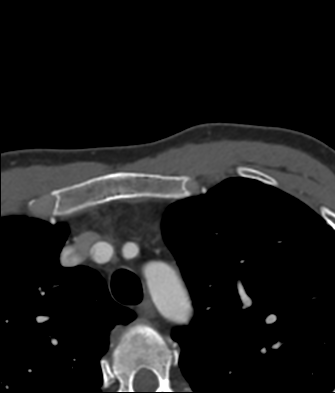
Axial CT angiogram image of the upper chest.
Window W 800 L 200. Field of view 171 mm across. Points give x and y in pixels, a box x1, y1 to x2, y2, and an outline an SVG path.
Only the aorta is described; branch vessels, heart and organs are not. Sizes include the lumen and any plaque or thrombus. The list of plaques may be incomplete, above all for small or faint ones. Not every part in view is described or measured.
FINDINGS
Aortic arch x1=145 y1=262 x2=189 y2=321: not aneurysmal, dissected or narrowed, seen along its length, about 16 mm in width.
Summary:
In the parts described, no aneurysm, dissection or stenosis here.